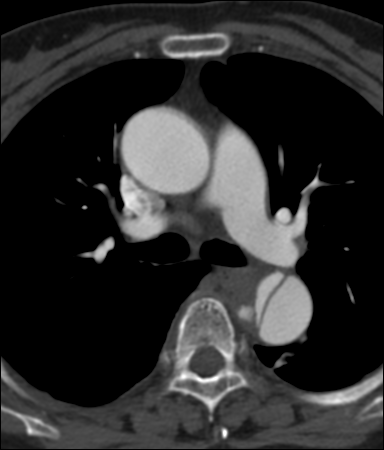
CT angiography of the chest, axial slice.
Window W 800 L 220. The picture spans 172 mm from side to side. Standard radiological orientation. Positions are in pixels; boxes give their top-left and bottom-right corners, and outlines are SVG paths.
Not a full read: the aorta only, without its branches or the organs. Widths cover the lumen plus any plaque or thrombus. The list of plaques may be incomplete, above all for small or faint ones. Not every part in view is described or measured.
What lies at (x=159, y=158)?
Lumen of the ascending aorta.
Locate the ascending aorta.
x1=123 y1=108 x2=207 y2=197.
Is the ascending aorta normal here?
Borderline calibre; not dissected or narrowed.
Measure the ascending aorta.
About 39 mm across.
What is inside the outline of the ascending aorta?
Lumen: near 380 HU.
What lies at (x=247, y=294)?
Non-calcified wall material in the descending thoracic aorta.
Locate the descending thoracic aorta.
x1=236 y1=273 x2=311 y2=342.
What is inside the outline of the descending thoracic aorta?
True lumen: outline M273 273H281L282 278L267 296L260 313H257L255 303L258 287Z, on the right anterior side. False lumen: outline M289 277L297 279L308 294L311 303L309 320L303 331L290 341H266L260 335L261 323L269 304Z, along the left posterior wall, about 350 HU. Non-calcified wall material: outline M252 276H257L254 303L257 332L249 330L237 315V312H240L247 320L251 316V310L243 305L239 309L236 308L237 288L245 279Z, along the right wall, about 50 HU.
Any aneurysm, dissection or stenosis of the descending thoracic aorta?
Dissected, with a true and a false lumen.
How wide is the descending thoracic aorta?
Measuring 35 by 31 mm.
The ascending aorta is spared here and on the rest of the scan: Stanford type B.